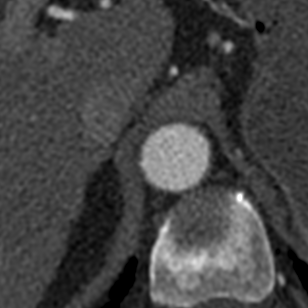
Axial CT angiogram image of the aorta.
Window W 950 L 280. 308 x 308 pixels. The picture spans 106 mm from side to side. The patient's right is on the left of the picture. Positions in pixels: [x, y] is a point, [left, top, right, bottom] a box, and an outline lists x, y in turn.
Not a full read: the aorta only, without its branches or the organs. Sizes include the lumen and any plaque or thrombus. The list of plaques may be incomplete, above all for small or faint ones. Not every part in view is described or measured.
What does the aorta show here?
Aorta [143, 125, 206, 188]: single lumen, without aneurysm or stenosis, 23 x 22 mm. Lumen: near 400 HU.